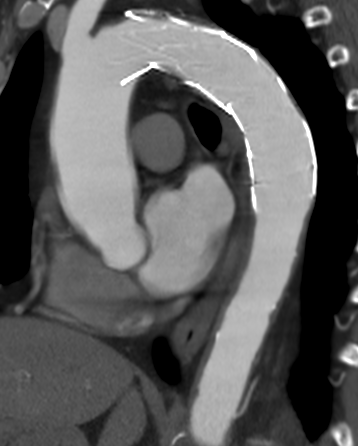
CT angiogram, oblique sagittal view along the aortic arch.
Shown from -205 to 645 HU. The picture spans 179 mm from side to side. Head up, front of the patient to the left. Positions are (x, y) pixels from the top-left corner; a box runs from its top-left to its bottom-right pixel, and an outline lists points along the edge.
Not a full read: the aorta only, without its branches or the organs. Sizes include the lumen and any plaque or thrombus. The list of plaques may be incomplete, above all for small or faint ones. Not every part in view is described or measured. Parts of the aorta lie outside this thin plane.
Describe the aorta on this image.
Aorta from the ascending part to the descending thoracic part: (51, 17)-(310, 431)
- finding: wider than usual in the arch
- size: up to about 38 mm wide on this picture
Bright stent struts ring the lumen.
Aorta: outline (192, 417) (193, 422) (225, 432) (221, 444) (172, 445) (176, 432) (192, 430)
- finding: part of a dissection that this cut does not show well
- size: only partly in this plane
- true lumen: outline (192, 422) (220, 429) (224, 433) (221, 444) (205, 445) (196, 440) (192, 433), near 360 HU
- false lumen: (189, 440), about 40 HU